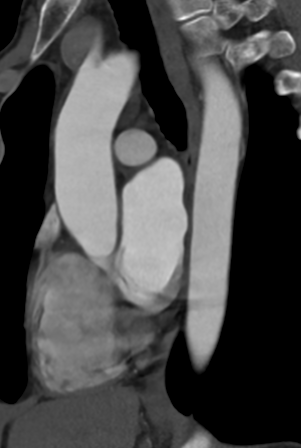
CT angiography, oblique sagittal view along the aortic arch.
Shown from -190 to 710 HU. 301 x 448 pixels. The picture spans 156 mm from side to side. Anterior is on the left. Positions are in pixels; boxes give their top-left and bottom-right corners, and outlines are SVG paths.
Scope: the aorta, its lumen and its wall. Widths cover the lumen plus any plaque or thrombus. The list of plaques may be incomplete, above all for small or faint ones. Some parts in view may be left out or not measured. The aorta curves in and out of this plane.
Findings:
Ascending aorta x1=55 y1=48 x2=136 y2=234: no aneurysm, dissection or stenosis, up to about 31 mm wide on this picture.
Descending aorta x1=187 y1=61 x2=241 y2=369: single lumen, without aneurysm or stenosis, up to about 20 mm wide on this picture.
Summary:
No aneurysm, dissection or stenosis here.